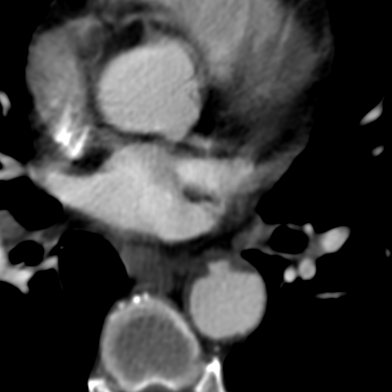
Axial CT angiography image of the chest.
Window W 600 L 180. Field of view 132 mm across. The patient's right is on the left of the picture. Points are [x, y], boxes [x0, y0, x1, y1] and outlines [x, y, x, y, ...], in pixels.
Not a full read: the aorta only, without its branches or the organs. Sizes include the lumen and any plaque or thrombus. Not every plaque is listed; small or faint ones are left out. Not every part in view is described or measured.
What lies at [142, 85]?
Contrast-filled lumen of the proximal ascending aorta.
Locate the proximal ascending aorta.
[83, 41, 198, 136].
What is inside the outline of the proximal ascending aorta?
Contrast-filled lumen: near 300 HU.
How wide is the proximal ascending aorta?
Short axis about 32 mm (oblique cut).
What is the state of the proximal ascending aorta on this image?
No dissection or stenosis seen; the true width is hard to judge on this cut.
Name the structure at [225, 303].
Contrast-filled lumen of the descending thoracic aorta.
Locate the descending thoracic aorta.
[189, 258, 262, 337].
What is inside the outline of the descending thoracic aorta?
Contrast-filled lumen: near 270 HU. Non-calcified wall material: [201, 270], on the right anterior side; [235, 265], on the anterior side.
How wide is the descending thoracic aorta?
Measuring 28 by 25 mm.
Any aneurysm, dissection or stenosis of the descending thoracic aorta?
Not aneurysmal, dissected or narrowed.